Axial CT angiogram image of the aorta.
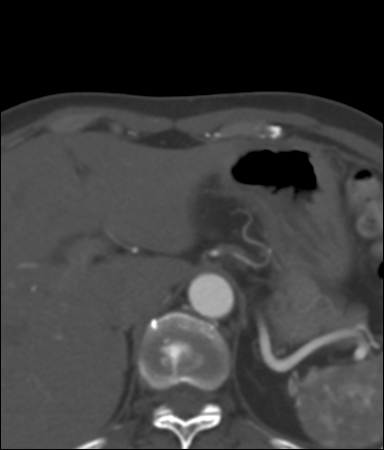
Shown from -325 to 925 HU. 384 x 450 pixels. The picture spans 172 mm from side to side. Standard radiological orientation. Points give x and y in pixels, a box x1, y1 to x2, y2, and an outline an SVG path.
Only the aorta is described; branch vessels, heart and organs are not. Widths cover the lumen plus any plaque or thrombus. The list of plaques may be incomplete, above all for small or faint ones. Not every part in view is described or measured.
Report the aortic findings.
Aorta: x1=189 y1=273 x2=233 y2=317
- finding: normal
- size: diameter about 20 mm
- contrast-filled lumen: about 510 HU